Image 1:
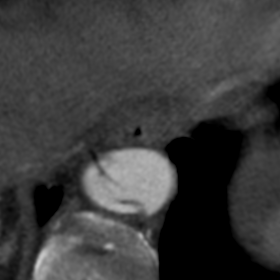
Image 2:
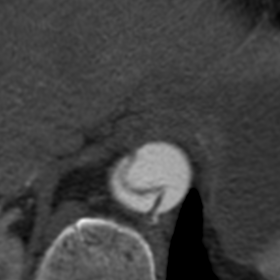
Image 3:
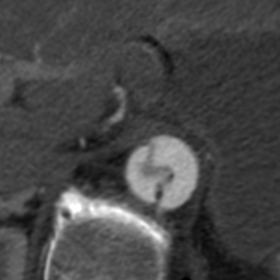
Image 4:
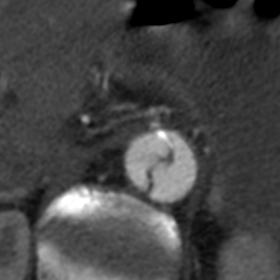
CT angiography of the aorta, axial stack going downward.
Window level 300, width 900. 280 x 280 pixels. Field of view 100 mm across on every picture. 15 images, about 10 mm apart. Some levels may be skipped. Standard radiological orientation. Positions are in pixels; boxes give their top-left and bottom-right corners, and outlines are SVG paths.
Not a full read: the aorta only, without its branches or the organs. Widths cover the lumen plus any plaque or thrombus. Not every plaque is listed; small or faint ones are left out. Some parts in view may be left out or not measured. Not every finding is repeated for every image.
Image 4. Aorta x1=125 y1=124 x2=195 y2=202: dissection, about 26 mm across. True lumen: (x=144, y=153), along the right anterior wall. False lumen: (x=172, y=181), along the left posterior wall, near 430 HU. Calcified plaque: (x=161, y=134), on the anterior side.
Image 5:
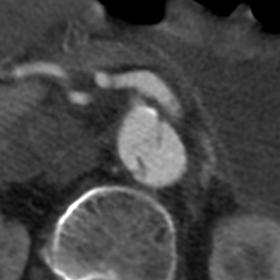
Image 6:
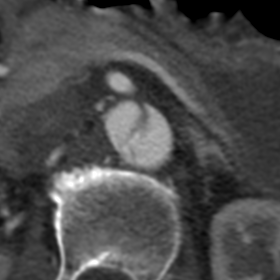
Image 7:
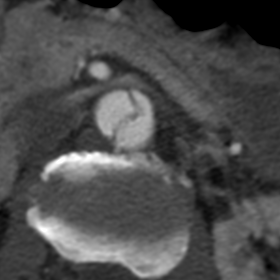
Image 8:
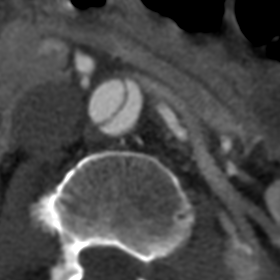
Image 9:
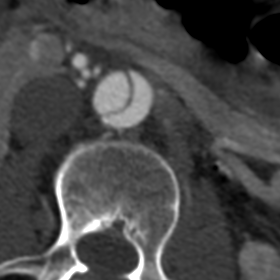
Image 6. Abdominal aorta x1=104 y1=100 x2=173 y2=168: dissected, with a true and a false lumen, about 21 mm wide, cut at a slant. True lumen: (x=123, y=120), on the right anterior side. False lumen: (x=149, y=148), on the left posterior side, about 420 HU.
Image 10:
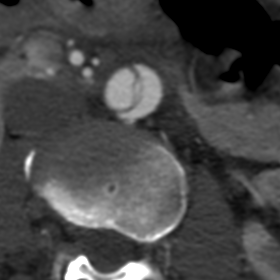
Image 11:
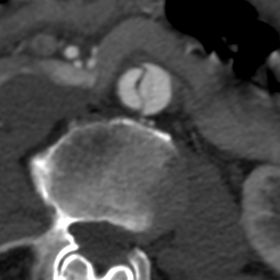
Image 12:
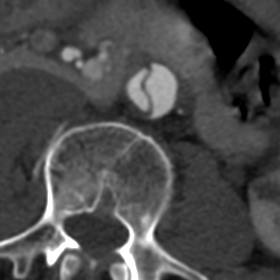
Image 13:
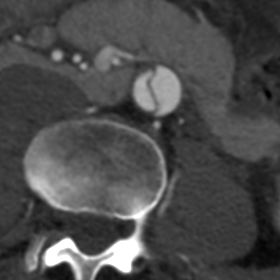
Image 12. Abdominal aorta x1=127 y1=64 x2=177 y2=116: dissection, with two lumens, measuring 19 by 18 mm. True lumen: (x=137, y=93), on the right side. False lumen: (x=162, y=88), along the left wall, near 450 HU.
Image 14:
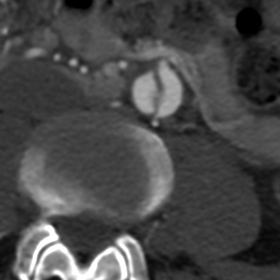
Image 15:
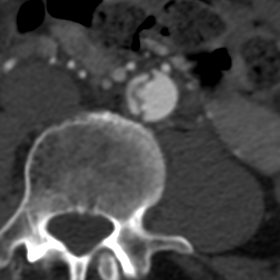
Image 15. Abdominal aorta x1=127 y1=70 x2=177 y2=121: dissection, with two lumens, 19 x 18 mm. True lumen: (x=133, y=107), on the right posterior side; (x=136, y=80), on the right anterior side. False lumen: (x=159, y=97), about 440 HU.
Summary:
Dissection of the aorta, seen from images 1 to 15, widest on image 3 (short axis about 26 mm). Aortic wall calcification.